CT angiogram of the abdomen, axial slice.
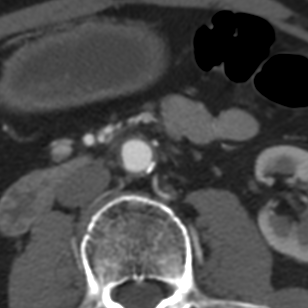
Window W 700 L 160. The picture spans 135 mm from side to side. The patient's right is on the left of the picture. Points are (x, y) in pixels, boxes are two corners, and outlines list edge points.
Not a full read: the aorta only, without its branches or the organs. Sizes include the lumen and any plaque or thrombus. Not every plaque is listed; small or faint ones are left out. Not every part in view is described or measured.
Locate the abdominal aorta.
(118, 139)-(151, 170).
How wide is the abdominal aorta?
Short axis about 13 mm (oblique cut).
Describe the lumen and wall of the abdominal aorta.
Patent lumen: near 340 HU.
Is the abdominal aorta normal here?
Single lumen, without aneurysm or stenosis.